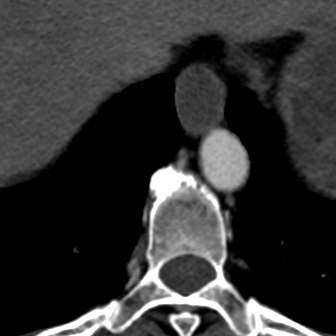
Transverse CT angiogram image through the chest.
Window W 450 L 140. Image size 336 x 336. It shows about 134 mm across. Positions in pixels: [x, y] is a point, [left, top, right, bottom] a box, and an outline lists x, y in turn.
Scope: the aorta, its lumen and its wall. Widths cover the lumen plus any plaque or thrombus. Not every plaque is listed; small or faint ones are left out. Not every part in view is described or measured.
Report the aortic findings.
Descending thoracic aorta [200, 129, 248, 190]: not aneurysmal, dissected or narrowed, short axis about 18 mm (oblique cut). Lumen: near 220 HU.